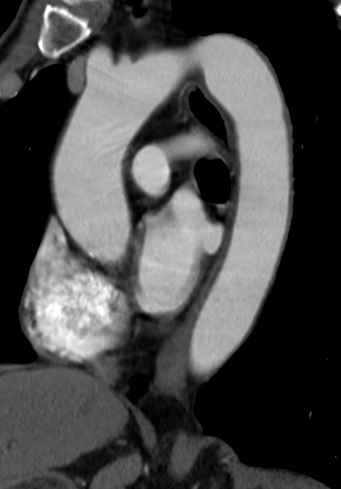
CT angiogram, oblique sagittal view along the aortic arch.
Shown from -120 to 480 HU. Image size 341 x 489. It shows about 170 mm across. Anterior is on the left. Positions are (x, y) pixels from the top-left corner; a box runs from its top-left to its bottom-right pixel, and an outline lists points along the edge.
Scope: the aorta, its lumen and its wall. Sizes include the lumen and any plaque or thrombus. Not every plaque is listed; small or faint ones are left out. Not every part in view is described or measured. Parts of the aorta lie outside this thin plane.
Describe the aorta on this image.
Aorta from the ascending part to the descending thoracic part outline (209, 35) (243, 40) (274, 79) (291, 121) (293, 198) (268, 296) (225, 359) (198, 372) (188, 336) (228, 253) (240, 190) (234, 123) (207, 87) (203, 68) (190, 65) (127, 144) (120, 163) (124, 214) (60, 212) (54, 164) (88, 70) (121, 57) (135, 62) (148, 53) (188, 53): single lumen, without aneurysm or stenosis, greatest width here about 34 mm. Non-calcified plaque or thrombus: (287, 117), about 50 HU.